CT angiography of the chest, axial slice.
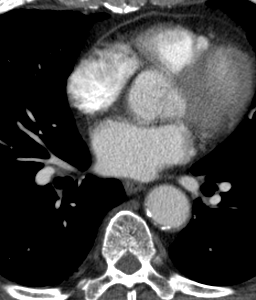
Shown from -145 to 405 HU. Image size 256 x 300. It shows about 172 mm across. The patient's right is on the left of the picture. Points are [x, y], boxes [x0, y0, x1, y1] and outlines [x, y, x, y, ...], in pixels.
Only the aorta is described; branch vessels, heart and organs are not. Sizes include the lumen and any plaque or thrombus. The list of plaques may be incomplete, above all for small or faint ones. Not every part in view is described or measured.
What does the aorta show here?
[{"segment": "descending thoracic aorta", "location": "[146, 186, 188, 230]", "finding": "no aneurysm, dissection or stenosis", "size": "measuring 30 by 28 mm", "contrast-filled lumen": "near 220 HU", "wall calcification": "[149, 214], on the right side; [163, 228], along the posterior wall"}]